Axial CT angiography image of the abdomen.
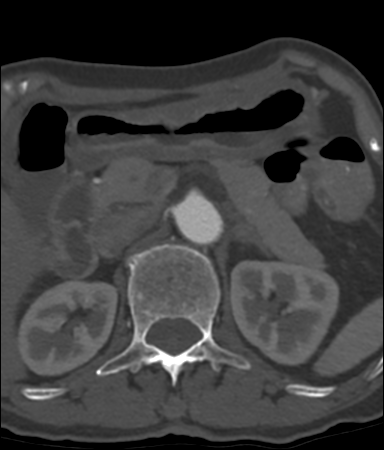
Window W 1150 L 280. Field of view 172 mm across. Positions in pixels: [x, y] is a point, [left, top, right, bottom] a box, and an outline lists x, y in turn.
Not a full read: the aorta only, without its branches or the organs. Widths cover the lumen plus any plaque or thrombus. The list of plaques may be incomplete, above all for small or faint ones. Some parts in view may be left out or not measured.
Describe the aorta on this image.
Abdominal aorta: outline [192, 198, 203, 198, 219, 217, 218, 233, 207, 242, 197, 242, 187, 237, 177, 222, 176, 208]
- finding: no aneurysm, dissection or stenosis
- size: measuring 22 by 18 mm